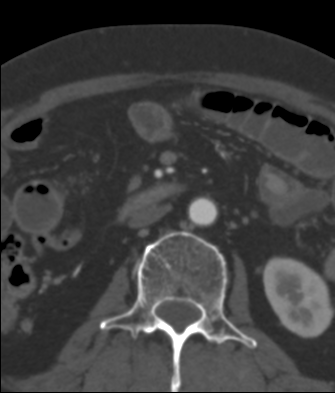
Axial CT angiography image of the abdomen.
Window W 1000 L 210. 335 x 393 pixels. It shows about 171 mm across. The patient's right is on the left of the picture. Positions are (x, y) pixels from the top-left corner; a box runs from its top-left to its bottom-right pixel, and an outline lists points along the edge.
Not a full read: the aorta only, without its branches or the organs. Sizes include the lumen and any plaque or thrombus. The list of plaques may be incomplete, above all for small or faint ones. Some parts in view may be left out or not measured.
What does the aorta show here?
Abdominal aorta outline (198, 199) (206, 199) (214, 206) (215, 216) (211, 222) (197, 223) (191, 219) (190, 206): single lumen, without aneurysm or stenosis, about 13 mm across.